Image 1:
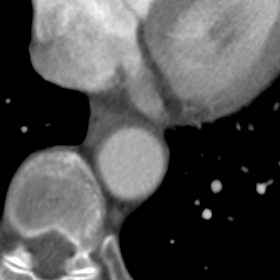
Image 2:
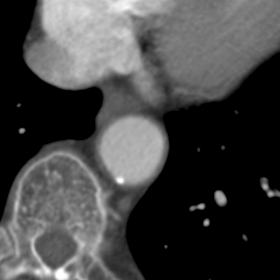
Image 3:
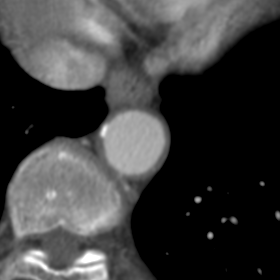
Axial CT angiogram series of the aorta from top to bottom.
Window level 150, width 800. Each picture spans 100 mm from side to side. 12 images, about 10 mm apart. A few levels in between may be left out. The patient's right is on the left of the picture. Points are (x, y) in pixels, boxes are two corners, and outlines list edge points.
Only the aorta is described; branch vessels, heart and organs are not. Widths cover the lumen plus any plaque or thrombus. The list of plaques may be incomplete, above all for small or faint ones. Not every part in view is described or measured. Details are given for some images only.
Image 2. Descending thoracic aorta (103, 117)-(162, 182): not aneurysmal, dissected or narrowed, measuring 24 by 21 mm. Calcified plaque: (120, 180), on the right posterior side.
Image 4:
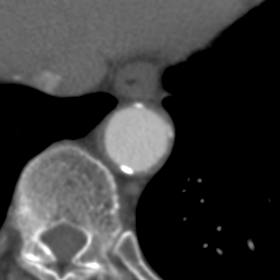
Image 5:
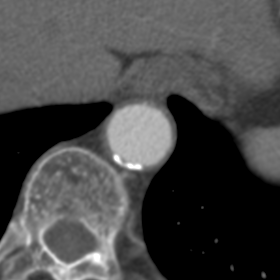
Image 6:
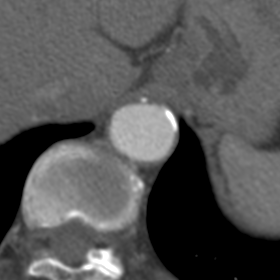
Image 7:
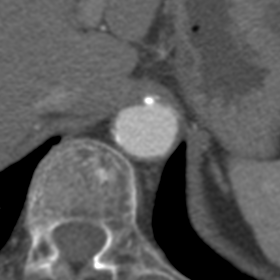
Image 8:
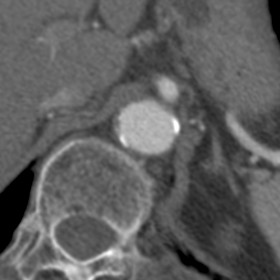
Image 6. Aorta (111, 102)-(176, 160): single lumen, without aneurysm or stenosis, measuring 24 by 21 mm. Calcified plaque: (170, 116), on the left anterior side.
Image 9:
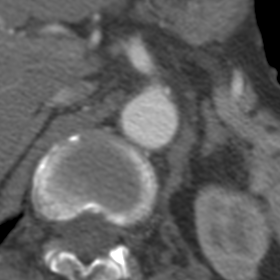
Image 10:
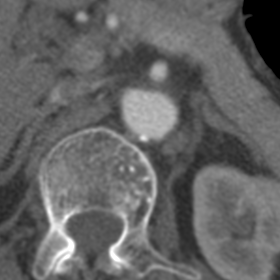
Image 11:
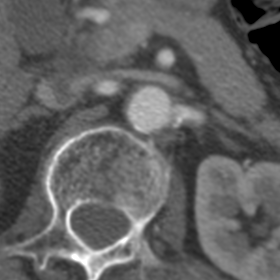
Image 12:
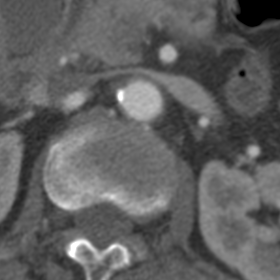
Image 9. Aorta (122, 91)-(176, 147): not aneurysmal, dissected or narrowed, 20 x 19 mm.
Summary:
No aneurysm, dissection or stenosis on these images. Atherosclerosis, with calcified plaque.